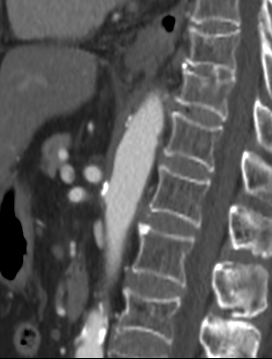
Sagittal CT angiogram reformat of the abdominal aorta.
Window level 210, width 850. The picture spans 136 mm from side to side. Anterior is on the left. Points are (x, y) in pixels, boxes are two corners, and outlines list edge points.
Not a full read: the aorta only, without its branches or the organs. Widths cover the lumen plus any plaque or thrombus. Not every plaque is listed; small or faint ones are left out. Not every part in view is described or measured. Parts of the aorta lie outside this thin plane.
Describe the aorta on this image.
Aorta from the diaphragm to the abdominal part: outline (138, 87) (160, 87) (151, 90) (164, 94) (162, 127) (141, 190) (144, 203) (136, 209) (114, 288) (106, 293) (112, 300) (102, 307) (103, 357) (75, 357) (81, 345) (77, 332) (89, 318) (85, 312) (97, 308) (105, 273) (100, 172) (113, 158) (113, 139) (122, 138) (114, 120)
- finding: no aneurysm, dissection or stenosis
- size: up to about 21 mm wide on this picture
- patent lumen: outline (153, 94) (158, 97) (162, 107) (162, 127) (156, 137) (152, 163) (140, 198) (136, 202) (135, 212) (122, 240) (120, 260) (110, 272) (109, 249) (106, 240) (106, 204) (103, 197) (109, 191) (110, 182) (114, 179) (112, 174) (118, 145) (126, 130) (132, 128) (140, 106), about 400 HU
- non-calcified plaque or thrombus: (107, 282); (110, 168); (140, 97)
- calcified plaque: (102, 333); (105, 186)